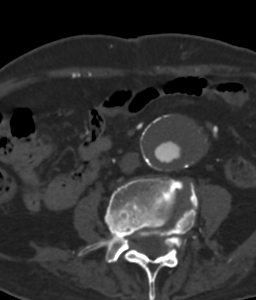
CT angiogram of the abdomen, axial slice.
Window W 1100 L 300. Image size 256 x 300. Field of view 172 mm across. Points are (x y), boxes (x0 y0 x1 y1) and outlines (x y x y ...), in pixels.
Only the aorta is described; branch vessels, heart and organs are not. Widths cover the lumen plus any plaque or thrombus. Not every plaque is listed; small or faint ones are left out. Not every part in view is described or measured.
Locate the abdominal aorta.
Outline (168 113 178 113 184 117 189 117 197 121 205 131 206 148 202 156 189 166 182 166 175 170 159 170 153 168 145 161 142 155 141 135 151 121).
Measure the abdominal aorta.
Short axis about 38 mm (oblique cut).
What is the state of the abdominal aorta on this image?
Aneurysm.
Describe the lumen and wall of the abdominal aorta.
Lumen: outline (168 142 174 144 178 148 178 156 169 161 163 161 156 156 155 151 160 145), on the right posterior side. Non-calcified plaque or thrombus: outline (179 116 192 118 202 126 199 130 202 138 206 139 206 144 200 149 205 151 197 161 188 160 178 169 163 170 146 157 144 138 156 123). Calcified plaque: (147 160), on the right posterior side.